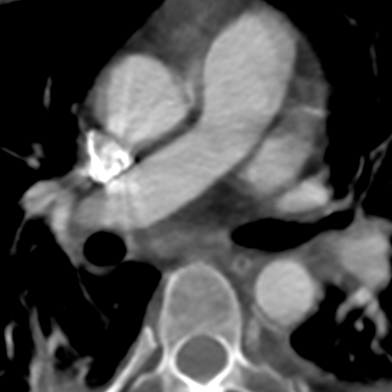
CT angiogram of the chest, axial slice.
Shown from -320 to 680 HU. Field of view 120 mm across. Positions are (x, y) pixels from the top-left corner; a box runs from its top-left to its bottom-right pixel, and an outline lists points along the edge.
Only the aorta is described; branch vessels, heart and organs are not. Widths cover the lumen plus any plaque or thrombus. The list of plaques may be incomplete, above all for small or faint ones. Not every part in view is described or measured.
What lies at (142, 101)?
Contrast-filled lumen of the ascending aorta.
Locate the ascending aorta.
(107, 56)-(185, 140).
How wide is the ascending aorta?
Diameter about 25 mm.
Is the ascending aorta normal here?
Unremarkable.
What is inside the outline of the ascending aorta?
Contrast-filled lumen: about 390 HU.
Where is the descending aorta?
(255, 262)-(314, 320).
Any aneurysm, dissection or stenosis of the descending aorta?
Unremarkable.
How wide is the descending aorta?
Measuring 18 by 18 mm.
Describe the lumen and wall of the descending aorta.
Contrast-filled lumen: near 390 HU.